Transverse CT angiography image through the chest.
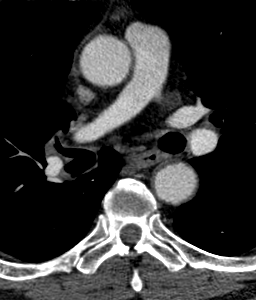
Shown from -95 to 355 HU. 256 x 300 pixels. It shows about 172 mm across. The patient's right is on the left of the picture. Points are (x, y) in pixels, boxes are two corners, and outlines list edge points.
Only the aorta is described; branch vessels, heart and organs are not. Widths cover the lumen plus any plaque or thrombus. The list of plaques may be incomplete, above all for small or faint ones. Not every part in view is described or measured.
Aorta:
Proximal ascending aorta (81, 36)-(130, 87): no aneurysm, dissection or stenosis, about 34 mm across.
Descending thoracic aorta (152, 160)-(196, 204): no aneurysm, dissection or stenosis, diameter about 30 mm. Non-calcified plaque or thrombus: (165, 164), along the right anterior wall, near 40 HU.
Impression:
No aneurysm, dissection or stenosis here. Atherosclerosis, with non-calcified plaque or thrombus.